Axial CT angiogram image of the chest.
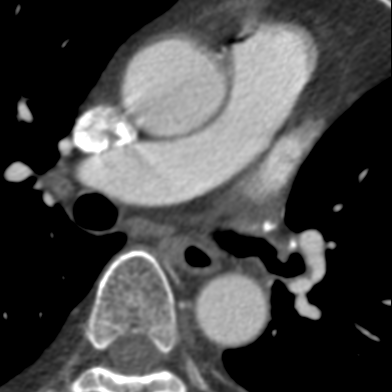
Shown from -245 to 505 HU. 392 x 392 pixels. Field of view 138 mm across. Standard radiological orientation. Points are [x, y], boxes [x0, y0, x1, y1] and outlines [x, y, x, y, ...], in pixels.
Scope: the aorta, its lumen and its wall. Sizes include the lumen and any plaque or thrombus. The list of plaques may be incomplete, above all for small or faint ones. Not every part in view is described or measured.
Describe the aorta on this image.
[{"segment": "ascending aorta", "location": "[123, 41, 223, 134]", "finding": "not aneurysmal, dissected or narrowed", "size": "diameter about 34 mm"},
{"segment": "descending aorta", "location": "[198, 278, 263, 341]", "finding": "no aneurysm, dissection or stenosis", "size": "measuring 24 by 22 mm", "patent lumen": "about 270 HU"}]